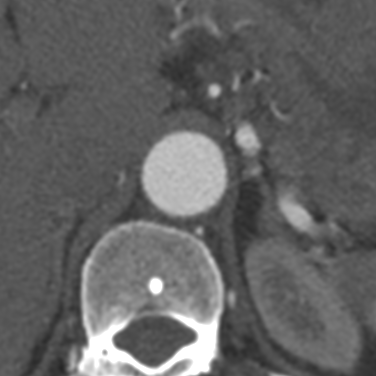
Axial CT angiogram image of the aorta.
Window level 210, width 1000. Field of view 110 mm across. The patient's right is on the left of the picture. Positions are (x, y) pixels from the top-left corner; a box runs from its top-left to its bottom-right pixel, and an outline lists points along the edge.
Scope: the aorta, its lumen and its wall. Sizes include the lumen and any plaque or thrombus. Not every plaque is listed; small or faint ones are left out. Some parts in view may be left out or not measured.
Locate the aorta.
(146, 134)-(223, 211).
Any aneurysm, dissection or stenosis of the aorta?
Not aneurysmal, dissected or narrowed.
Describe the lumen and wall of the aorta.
Contrast-filled lumen: near 440 HU.
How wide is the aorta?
About 23 mm across.